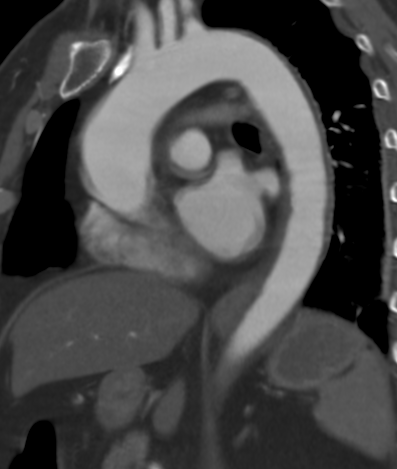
CT angiogram, oblique sagittal view along the aortic arch.
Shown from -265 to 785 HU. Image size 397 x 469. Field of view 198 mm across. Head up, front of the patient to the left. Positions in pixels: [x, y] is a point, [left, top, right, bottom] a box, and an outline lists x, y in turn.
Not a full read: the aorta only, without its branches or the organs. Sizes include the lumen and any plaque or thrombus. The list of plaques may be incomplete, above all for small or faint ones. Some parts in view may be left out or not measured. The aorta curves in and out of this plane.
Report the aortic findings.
Aorta from the ascending part to the descending thoracic part [83, 20, 332, 355]: not aneurysmal, dissected or narrowed, greatest width here about 28 mm. Non-calcified plaque or thrombus: [233, 331]; [328, 215].